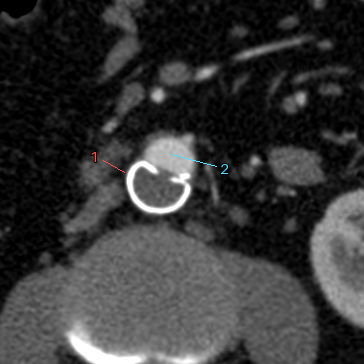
Axial CT angiogram image of the abdomen.
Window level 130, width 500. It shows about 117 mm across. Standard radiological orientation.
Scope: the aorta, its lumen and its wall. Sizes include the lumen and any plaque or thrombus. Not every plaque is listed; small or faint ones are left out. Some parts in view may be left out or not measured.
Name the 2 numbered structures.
1. Wall calcification in the abdominal aorta.
2. True lumen of the abdominal aorta.
Dissection of the abdominal aorta. Calcified plaque.